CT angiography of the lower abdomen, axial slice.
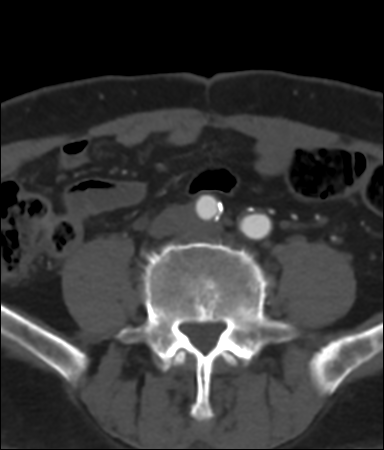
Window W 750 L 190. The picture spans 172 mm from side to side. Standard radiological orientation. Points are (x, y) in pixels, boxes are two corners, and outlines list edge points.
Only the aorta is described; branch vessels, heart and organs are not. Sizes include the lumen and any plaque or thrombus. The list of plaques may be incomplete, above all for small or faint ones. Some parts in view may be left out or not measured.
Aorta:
Right iliac artery (197, 197)-(221, 218): single lumen, without aneurysm or stenosis, about 10 mm wide, cut at a slant. Wall calcification: (220, 206), along the left wall.
IMPRESSION
No aneurysm, dissection or stenosis here. Atherosclerosis, with aortic wall calcification.